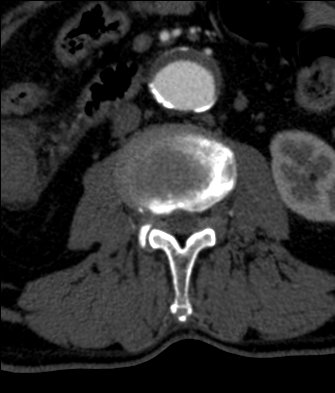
Transverse CT angiography image through the abdomen.
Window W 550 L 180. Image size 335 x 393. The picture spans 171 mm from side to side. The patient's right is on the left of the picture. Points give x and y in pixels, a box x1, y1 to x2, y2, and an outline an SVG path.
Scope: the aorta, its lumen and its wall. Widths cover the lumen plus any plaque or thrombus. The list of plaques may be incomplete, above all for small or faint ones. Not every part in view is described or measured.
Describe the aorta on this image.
Abdominal aorta x1=148 y1=47 x2=220 y2=114: aneurysm, about 36 mm across. Patent lumen: outline M175 62L194 63L211 76L213 101L194 109H180L159 92L152 83L158 73Z. Non-calcified wall material: outline M172 52H195L203 56L212 67L218 70L220 73L218 96L214 97L212 76L194 62L169 63L150 82L152 68L161 61L159 57L164 58Z, along the anterior wall. Calcified plaque: (x=154, y=91), on the right side; (x=167, y=104), along the right posterior wall; (x=202, y=109), on the left posterior side.